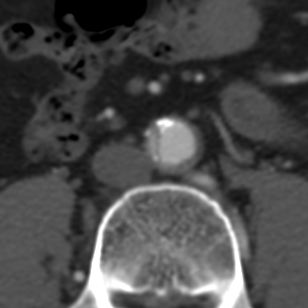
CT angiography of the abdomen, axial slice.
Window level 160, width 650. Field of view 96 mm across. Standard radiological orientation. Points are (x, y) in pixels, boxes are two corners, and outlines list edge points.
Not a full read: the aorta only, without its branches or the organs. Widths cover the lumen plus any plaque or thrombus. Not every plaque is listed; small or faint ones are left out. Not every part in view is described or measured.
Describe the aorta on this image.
Abdominal aorta: (144, 115)-(201, 172)
- finding: dissected, with a true and a false lumen
- size: measuring 18 by 18 mm
- true lumen: (153, 146), on the right side
- false lumen: outline (179, 121) (192, 131) (194, 153) (174, 166) (164, 166) (159, 159) (156, 137) (160, 133) (165, 135), near 250 HU
- non-calcified wall material: (183, 166), on the left posterior side
- calcified plaque: (167, 123), on the anterior side